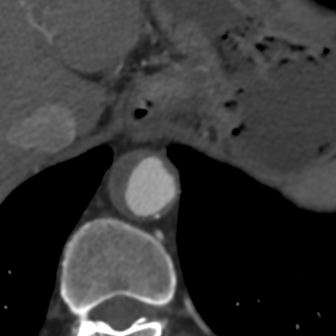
Axial CT angiogram image of the chest.
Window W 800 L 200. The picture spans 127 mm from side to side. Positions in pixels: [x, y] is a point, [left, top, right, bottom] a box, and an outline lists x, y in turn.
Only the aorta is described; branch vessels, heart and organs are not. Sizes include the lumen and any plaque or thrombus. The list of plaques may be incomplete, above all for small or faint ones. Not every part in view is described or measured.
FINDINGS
Descending aorta [109, 151, 178, 219]: single lumen, without aneurysm or stenosis, measuring 27 by 26 mm. Contrast-filled lumen: outline [151, 156, 158, 158, 172, 176, 174, 196, 156, 214, 136, 214, 127, 205, 125, 191, 132, 171, 141, 160], near 290 HU. Non-calcified wall material: outline [134, 151, 147, 151, 150, 154, 131, 171, 124, 191, 126, 205, 136, 215, 142, 215, 142, 219, 128, 218, 122, 214, 109, 194, 111, 169, 122, 156], along the right wall; [167, 165], on the left anterior side.
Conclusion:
No aneurysm, dissection or stenosis here. Non-calcified plaque or thrombus.